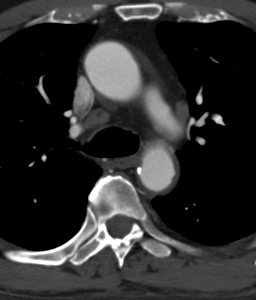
CT angiography of the chest, axial slice.
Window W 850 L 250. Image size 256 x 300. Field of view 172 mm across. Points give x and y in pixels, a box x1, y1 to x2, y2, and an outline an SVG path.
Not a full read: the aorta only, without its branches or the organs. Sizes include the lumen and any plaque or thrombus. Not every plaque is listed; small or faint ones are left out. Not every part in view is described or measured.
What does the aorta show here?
Ascending aorta outline M104 42H115L123 46L137 65L140 85L138 91L129 98L116 99L106 96L92 84L87 74L85 68L87 54L96 45Z: single lumen, without aneurysm or stenosis, short axis about 33 mm (oblique cut).
Descending aorta outline M154 140H164L173 147L179 166V172L174 186L158 195L150 194L143 190L136 177L140 154L143 148Z: single lumen, without aneurysm or stenosis, about 29 mm wide, cut at a slant. Patent lumen: (x=157, y=170), about 370 HU. Non-calcified wall material: (x=175, y=177), along the left posterior wall, about 40 HU. Wall calcification: (x=139, y=170), on the right side.